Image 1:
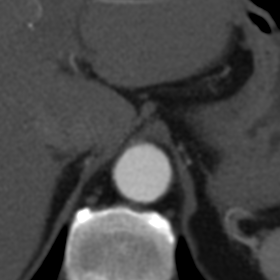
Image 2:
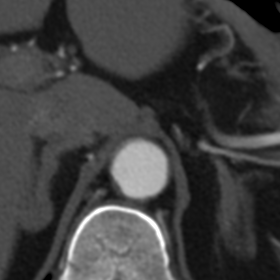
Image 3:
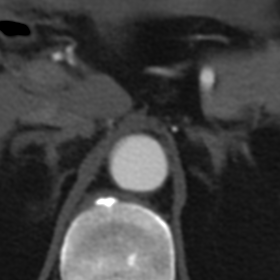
Axial CT angiography series of the aorta from top to bottom.
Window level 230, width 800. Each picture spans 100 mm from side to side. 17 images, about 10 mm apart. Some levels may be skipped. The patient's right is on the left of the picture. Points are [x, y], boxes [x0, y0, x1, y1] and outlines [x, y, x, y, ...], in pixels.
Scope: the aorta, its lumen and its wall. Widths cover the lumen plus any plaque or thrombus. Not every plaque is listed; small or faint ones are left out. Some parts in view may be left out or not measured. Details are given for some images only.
Image 2. Aorta [111, 139, 166, 198]: no aneurysm, dissection or stenosis, 22 x 20 mm.
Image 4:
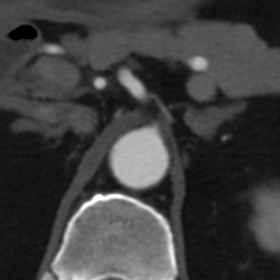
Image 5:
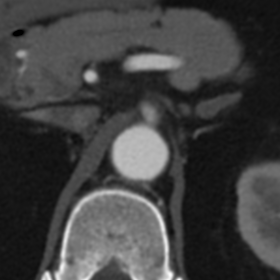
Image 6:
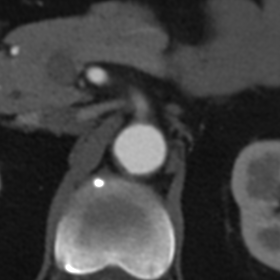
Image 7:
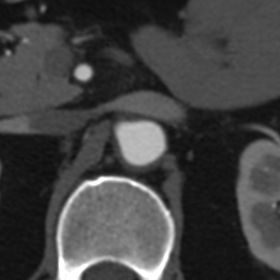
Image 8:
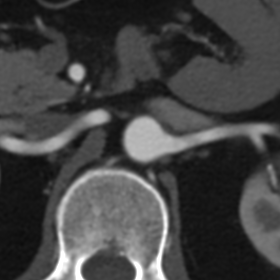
Image 8. Abdominal aorta [124, 115, 166, 161]: single lumen, without aneurysm or stenosis, about 16 mm across.
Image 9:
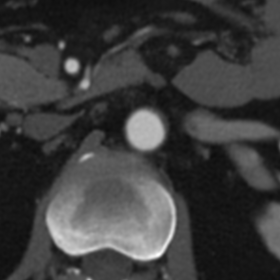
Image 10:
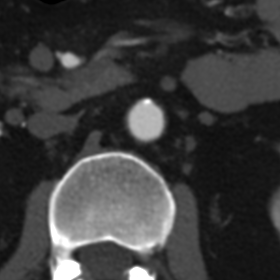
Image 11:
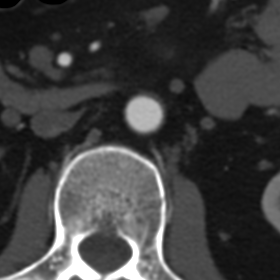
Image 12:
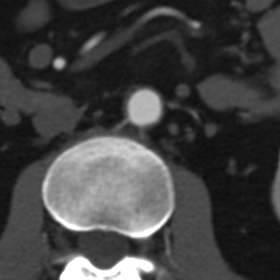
Image 10. Abdominal aorta [128, 98, 168, 140]: single lumen, without aneurysm or stenosis, about 15 mm across. Lumen: [146, 123]. Calcified plaque: [147, 101], on the anterior side.
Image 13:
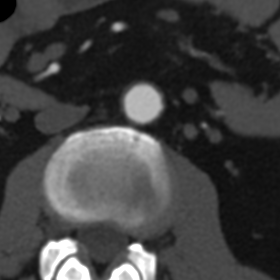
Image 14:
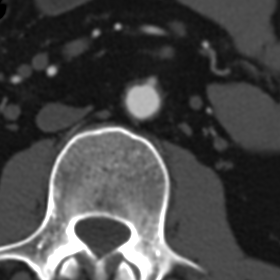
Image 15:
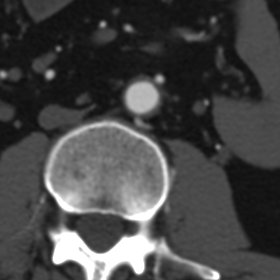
Image 13. Abdominal aorta [124, 85, 161, 121]: not aneurysmal, dissected or narrowed, measuring 14 by 13 mm.
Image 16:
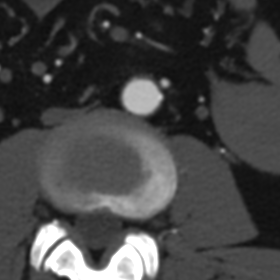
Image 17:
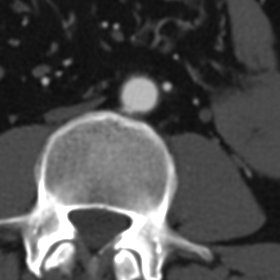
Image 17. Abdominal aorta [122, 77, 157, 112]: single lumen, without aneurysm or stenosis, about 13 mm across.
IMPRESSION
No aneurysm, dissection or stenosis on these images. Atherosclerosis, with aortic wall calcification.